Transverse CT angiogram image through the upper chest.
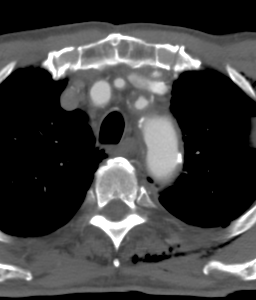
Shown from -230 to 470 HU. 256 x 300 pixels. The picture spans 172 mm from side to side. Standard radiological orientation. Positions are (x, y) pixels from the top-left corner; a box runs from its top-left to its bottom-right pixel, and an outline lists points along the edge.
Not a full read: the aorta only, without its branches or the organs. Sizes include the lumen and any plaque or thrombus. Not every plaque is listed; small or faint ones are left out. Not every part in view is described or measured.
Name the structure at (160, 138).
Contrast-filled lumen of the aortic arch.
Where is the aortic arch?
(145, 120)-(181, 174).
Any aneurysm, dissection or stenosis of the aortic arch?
Not aneurysmal, dissected or narrowed.
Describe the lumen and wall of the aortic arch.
Contrast-filled lumen: near 290 HU. Calcified plaque: (179, 159).
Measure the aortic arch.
Seen along its length, about 20 mm in width.